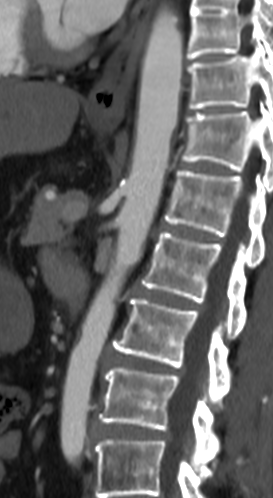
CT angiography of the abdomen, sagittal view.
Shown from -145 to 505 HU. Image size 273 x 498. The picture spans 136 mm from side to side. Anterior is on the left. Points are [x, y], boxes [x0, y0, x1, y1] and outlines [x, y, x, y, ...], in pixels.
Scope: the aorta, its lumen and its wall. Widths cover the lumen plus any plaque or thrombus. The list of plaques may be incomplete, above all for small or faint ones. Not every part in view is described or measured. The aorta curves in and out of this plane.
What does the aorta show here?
Aorta from the descending thoracic part to the abdominal part: outline [160, 12, 174, 12, 179, 17, 174, 19, 181, 54, 177, 112, 167, 142, 166, 165, 151, 218, 136, 255, 125, 266, 116, 268, 118, 245, 121, 238, 121, 212, 127, 199, 128, 181, 133, 170, 139, 139, 143, 71, 151, 36, 159, 20, 154, 17]
- finding: single lumen, without aneurysm or stenosis
- size: up to about 18 mm wide on this picture
Abdominal aorta: outline [113, 274, 120, 274, 120, 276, 111, 299, 110, 322, 105, 330, 105, 336, 92, 369, 87, 409, 84, 412, 84, 435, 80, 448, 72, 438, 68, 438, 62, 432, 69, 369, 72, 356, 84, 337, 88, 316, 101, 291, 112, 280]
- finding: no aneurysm, dissection or stenosis
- size: up to about 12 mm wide on this picture